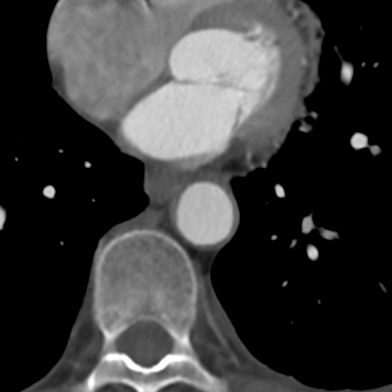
CT angiography of the chest, axial slice.
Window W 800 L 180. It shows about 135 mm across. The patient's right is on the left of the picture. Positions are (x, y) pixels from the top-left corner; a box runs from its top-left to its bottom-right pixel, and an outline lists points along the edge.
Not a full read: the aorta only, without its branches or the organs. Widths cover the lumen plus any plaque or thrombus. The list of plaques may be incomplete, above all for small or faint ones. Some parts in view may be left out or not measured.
FINDINGS
Descending aorta outline (196, 183) (216, 185) (232, 205) (232, 225) (228, 233) (212, 244) (196, 244) (178, 228) (180, 198): not aneurysmal, dissected or narrowed, measuring 22 by 19 mm.
Summary:
No aneurysm, dissection or stenosis here.